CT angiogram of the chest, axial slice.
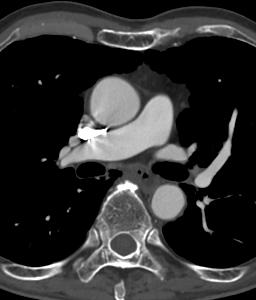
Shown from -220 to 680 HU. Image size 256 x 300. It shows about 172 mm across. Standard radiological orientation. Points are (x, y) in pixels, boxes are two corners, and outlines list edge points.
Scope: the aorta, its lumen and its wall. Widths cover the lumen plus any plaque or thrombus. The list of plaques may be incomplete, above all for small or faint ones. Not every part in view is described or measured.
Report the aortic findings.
Proximal ascending aorta outline (107, 79) (117, 79) (126, 83) (133, 90) (137, 100) (135, 113) (125, 121) (116, 124) (102, 123) (92, 114) (93, 92) (103, 80): single lumen, without aneurysm or stenosis, 32 x 31 mm.
Descending thoracic aorta outline (163, 186) (176, 187) (182, 196) (182, 204) (173, 216) (162, 217) (154, 211) (154, 195): no aneurysm, dissection or stenosis, measuring 22 by 20 mm.